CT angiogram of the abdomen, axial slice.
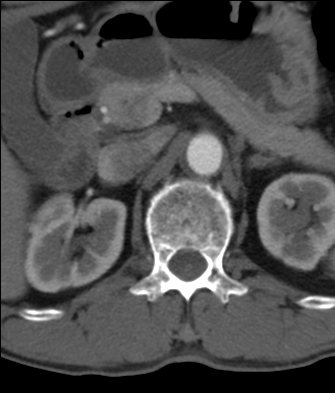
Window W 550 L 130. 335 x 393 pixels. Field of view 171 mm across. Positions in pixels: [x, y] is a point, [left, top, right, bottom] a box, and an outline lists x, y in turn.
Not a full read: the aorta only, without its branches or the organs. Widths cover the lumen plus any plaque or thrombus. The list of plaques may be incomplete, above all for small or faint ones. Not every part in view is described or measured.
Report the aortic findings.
Abdominal aorta [182, 135, 224, 178]: not aneurysmal, dissected or narrowed, measuring 23 by 22 mm. Lumen: outline [198, 135, 211, 135, 218, 140, 222, 150, 218, 168, 207, 175, 196, 172, 187, 160, 187, 148, 191, 140], about 260 HU. Non-calcified plaque or thrombus: [188, 167], along the right posterior wall.